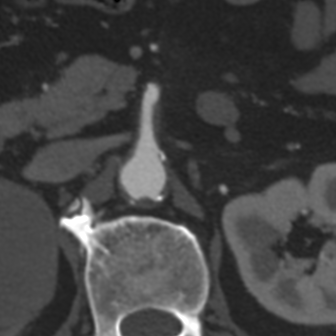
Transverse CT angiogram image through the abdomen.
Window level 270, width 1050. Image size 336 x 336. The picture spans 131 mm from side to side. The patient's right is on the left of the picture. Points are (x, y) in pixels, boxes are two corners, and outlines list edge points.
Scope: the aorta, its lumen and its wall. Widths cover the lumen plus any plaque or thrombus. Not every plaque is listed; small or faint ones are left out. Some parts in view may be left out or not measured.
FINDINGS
Abdominal aorta (120, 152)-(165, 201): not aneurysmal, dissected or narrowed, 20 x 18 mm. Patent lumen: near 410 HU.
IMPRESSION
No aneurysm, dissection or stenosis here.